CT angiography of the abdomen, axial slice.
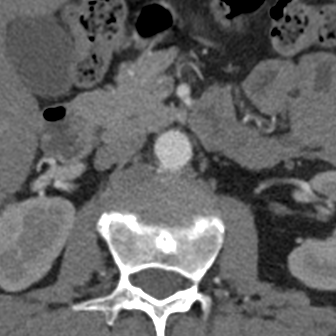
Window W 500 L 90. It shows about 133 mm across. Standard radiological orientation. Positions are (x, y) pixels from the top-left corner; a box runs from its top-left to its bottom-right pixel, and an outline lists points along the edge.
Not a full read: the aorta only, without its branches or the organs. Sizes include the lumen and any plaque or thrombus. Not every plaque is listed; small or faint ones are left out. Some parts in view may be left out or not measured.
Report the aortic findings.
Abdominal aorta (155, 130)-(191, 171): no aneurysm, dissection or stenosis, measuring 17 by 14 mm.